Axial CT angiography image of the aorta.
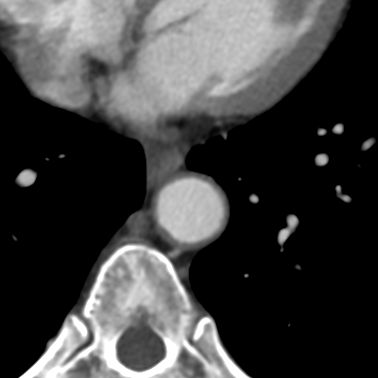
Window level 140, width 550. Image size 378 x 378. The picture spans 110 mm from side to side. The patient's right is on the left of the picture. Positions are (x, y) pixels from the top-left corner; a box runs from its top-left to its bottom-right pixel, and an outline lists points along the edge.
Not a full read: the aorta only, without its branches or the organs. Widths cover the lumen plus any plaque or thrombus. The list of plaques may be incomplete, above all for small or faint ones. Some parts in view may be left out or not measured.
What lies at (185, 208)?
Contrast-filled lumen of the aorta.
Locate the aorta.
Outline (183, 179) (207, 184) (221, 205) (218, 224) (195, 240) (176, 238) (160, 222) (160, 193).
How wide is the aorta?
About 18 mm across.
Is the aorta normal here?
No aneurysm, dissection or stenosis.
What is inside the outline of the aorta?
Contrast-filled lumen: near 280 HU.